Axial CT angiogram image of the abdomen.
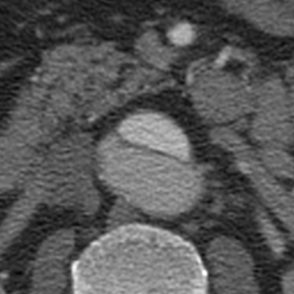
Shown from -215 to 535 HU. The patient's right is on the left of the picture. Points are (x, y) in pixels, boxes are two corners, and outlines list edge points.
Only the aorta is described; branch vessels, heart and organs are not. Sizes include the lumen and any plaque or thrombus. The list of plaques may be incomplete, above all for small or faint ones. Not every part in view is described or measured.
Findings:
Abdominal aorta (100, 111)-(200, 214): dissection, with two lumens. True lumen: outline (139, 111) (151, 111) (171, 120) (188, 139) (188, 155) (178, 159) (172, 152) (160, 149) (142, 152) (137, 142) (122, 140) (123, 133) (118, 130) (118, 125), along the anterior wall. False lumen: outline (112, 134) (118, 135) (116, 146) (142, 153) (167, 153) (169, 159) (175, 156) (178, 164) (185, 161) (199, 169) (200, 190) (191, 206) (176, 214) (160, 214) (130, 202) (109, 186) (102, 178) (106, 162) (102, 160) (100, 144), on the posterior side, about 190 HU.
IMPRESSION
Dissection of the abdominal aorta.